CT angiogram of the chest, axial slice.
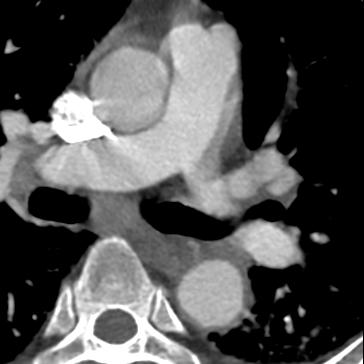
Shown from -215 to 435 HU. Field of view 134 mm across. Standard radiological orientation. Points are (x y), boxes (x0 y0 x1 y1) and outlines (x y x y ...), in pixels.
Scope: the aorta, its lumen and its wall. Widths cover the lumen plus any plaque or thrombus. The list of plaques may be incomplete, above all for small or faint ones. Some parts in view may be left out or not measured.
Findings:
Ascending aorta (92 48 166 129): no aneurysm, dissection or stenosis, measuring 30 by 28 mm.
Descending aorta (178 261 241 324): no aneurysm, dissection or stenosis, diameter about 24 mm.
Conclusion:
No aneurysm, dissection or stenosis here.